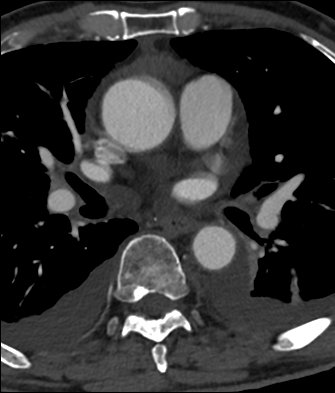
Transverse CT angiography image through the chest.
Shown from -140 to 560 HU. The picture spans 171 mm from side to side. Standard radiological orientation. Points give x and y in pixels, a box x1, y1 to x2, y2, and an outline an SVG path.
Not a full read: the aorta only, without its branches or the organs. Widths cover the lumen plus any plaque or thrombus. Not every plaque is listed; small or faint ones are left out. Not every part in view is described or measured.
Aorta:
Proximal ascending aorta outline M127 79L154 80L164 83L177 94L178 114L171 124V130L161 143L143 154H125L117 150L110 144L102 127L101 96L103 91L112 83Z: wider than usual, measuring 42 by 39 mm.
Descending aorta outline M204 228H222L233 241V252L230 259L217 268L203 265L195 254V239Z: single lumen, without aneurysm or stenosis, measuring 21 by 20 mm.
IMPRESSION
Mild dilatation of the proximal ascending aorta.